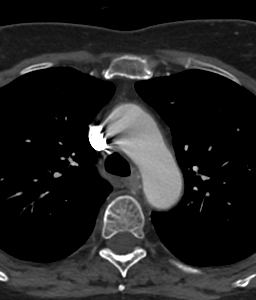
CT angiography of the upper chest, axial slice.
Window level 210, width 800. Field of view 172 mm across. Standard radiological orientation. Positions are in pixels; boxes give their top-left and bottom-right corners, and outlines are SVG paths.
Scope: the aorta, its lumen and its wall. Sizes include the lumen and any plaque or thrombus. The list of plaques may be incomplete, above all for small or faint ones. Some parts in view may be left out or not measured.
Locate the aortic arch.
Outline M123 104H134L148 114L162 139L167 143V149L181 179L179 195L168 207L159 208L147 200L138 166L116 146V141L125 133L111 131L110 114Z.
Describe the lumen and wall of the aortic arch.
Patent lumen: about 320 HU.
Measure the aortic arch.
Seen along its length, about 26 mm in width.
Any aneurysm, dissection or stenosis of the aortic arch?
Not aneurysmal, dissected or narrowed.